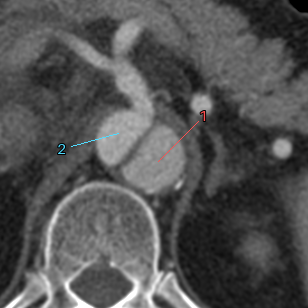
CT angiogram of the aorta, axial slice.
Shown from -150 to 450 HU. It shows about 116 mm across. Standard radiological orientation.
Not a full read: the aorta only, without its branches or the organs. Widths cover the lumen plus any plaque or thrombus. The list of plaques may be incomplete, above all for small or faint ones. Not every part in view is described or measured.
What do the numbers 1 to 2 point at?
1. False lumen of the aorta.
2. True lumen of the aorta.
Dissection of the aorta.